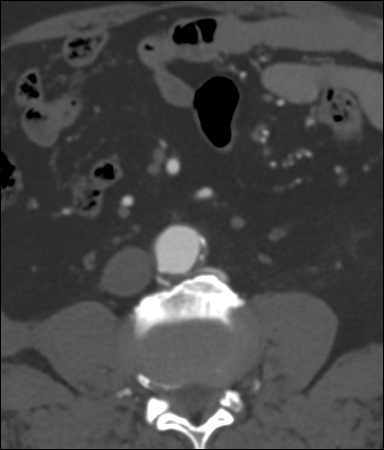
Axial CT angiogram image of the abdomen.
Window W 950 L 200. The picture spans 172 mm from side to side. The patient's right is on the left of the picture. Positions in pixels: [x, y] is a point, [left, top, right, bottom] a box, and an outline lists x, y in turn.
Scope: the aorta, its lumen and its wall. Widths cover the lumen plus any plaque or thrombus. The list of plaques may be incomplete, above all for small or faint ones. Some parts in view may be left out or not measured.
Aorta:
Abdominal aorta [152, 225, 206, 278]: no aneurysm, dissection or stenosis, short axis about 23 mm (oblique cut). Patent lumen: near 380 HU.
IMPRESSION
No aneurysm, dissection or stenosis here.